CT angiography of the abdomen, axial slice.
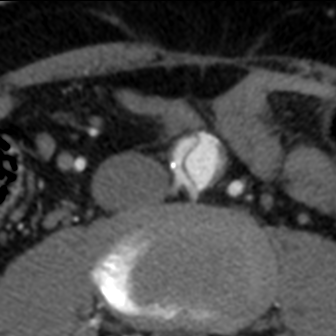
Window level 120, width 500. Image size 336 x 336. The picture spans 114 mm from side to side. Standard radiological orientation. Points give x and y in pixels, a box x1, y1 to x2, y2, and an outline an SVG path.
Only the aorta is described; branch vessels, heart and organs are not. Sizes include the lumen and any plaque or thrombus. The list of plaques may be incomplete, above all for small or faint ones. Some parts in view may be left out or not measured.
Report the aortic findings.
Abdominal aorta: x1=173 y1=134 x2=218 y2=186
- finding: dissection
- size: 18 x 15 mm
- true lumen: outline M189 138L194 139V146L182 156L180 170L186 179L179 180L173 170L174 154L179 144Z, along the right wall
- false lumen: outline M200 134H209L216 141L218 156L212 178L204 186L195 185L185 166V158L199 142Z, about 270 HU